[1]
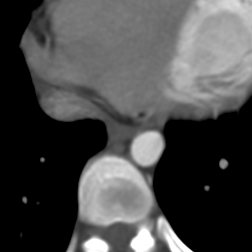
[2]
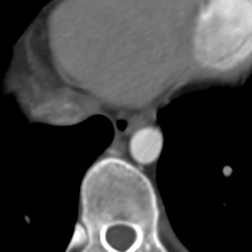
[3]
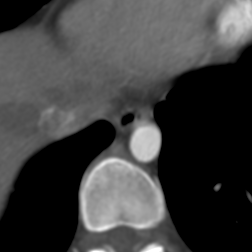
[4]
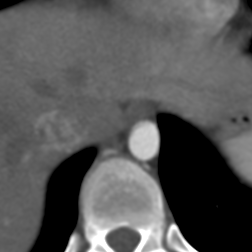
CT angiogram of the aorta, axial stack going downward.
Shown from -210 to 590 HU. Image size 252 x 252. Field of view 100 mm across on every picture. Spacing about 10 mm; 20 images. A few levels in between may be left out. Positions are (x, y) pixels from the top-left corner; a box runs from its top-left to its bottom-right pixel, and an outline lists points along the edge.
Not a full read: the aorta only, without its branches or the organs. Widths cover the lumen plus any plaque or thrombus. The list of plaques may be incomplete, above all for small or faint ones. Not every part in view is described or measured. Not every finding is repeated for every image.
Image 4. Aorta (130, 122)-(158, 158): unremarkable, about 12 mm wide, cut at a slant.
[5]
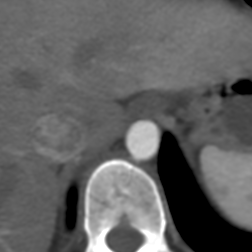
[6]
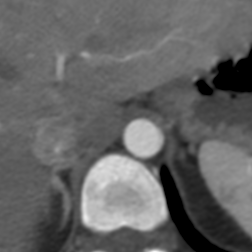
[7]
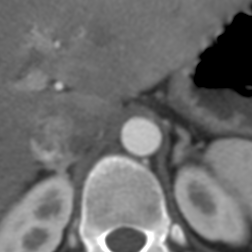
Image 6. Aorta (125, 120)-(161, 156): unremarkable, 16 x 14 mm.
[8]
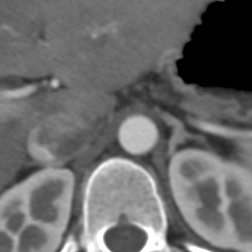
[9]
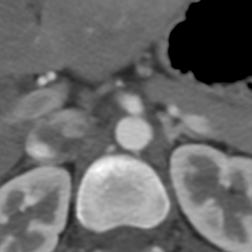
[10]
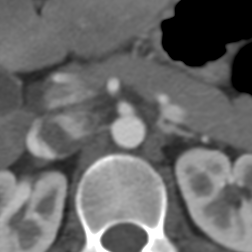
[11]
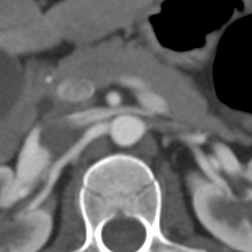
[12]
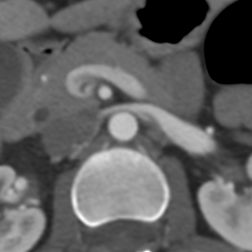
Image 8. Abdominal aorta (118, 117)-(156, 153): normal, 15 x 15 mm.
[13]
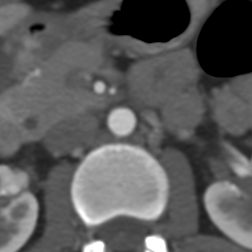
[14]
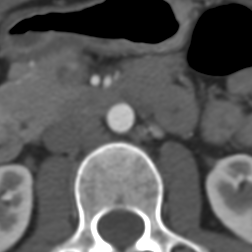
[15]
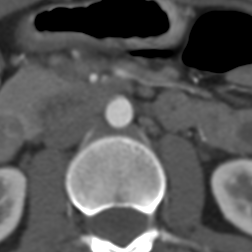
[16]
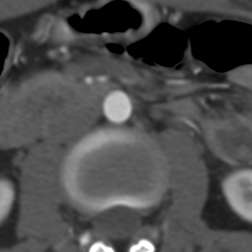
Image 15. Abdominal aorta (107, 98)-(131, 126): unremarkable, 12 x 10 mm.
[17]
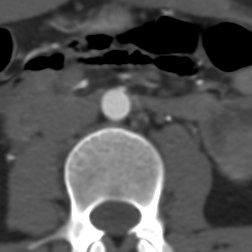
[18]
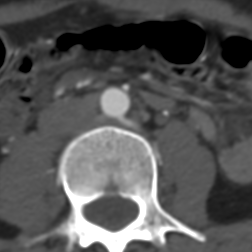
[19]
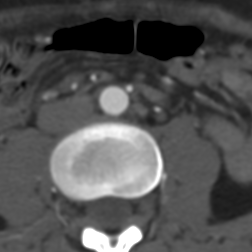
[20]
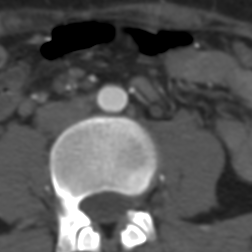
Image 19. Abdominal aorta (100, 88)-(128, 112): unremarkable, 12 x 10 mm.
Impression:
Normal aorta on these images.